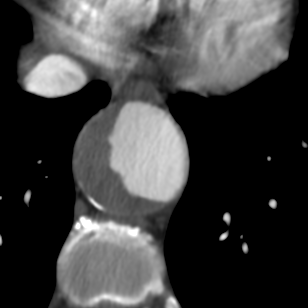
Axial CT angiogram image of the chest.
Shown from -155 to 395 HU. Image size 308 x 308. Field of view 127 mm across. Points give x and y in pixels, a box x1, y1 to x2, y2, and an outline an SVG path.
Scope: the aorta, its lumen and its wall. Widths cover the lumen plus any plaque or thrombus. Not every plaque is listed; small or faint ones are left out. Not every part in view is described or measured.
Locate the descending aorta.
x1=73 y1=103 x2=188 y2=218.
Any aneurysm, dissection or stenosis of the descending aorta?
Aneurysmal dilatation.
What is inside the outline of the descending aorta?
Lumen: outline M127 103L151 106L152 117L160 118L163 124H173L185 144L183 182L168 200H155L133 194L124 184L120 173L111 167L109 159L112 146L109 136Z, along the left anterior wall. Non-calcified plaque or thrombus: outline M120 104L121 110L113 131L108 136L111 169L119 173L123 184L133 195L170 202L162 210L140 218L110 215L109 209L101 203L92 197L88 200L81 191L73 170V151L83 138L86 123L92 117L97 121L100 111Z, on the right posterior side, about 30 HU.
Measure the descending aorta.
About 48 mm across.